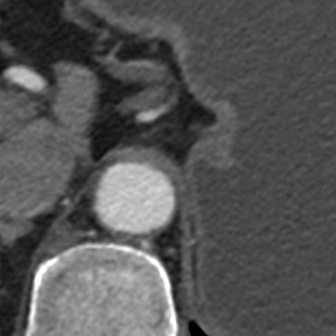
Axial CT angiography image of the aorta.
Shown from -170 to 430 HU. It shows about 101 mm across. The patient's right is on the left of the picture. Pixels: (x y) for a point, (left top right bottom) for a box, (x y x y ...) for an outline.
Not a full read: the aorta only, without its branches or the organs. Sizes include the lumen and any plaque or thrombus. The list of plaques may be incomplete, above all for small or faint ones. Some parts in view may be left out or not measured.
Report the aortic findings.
[{"segment": "aorta", "location": "outline (116 165 141 165 157 172 171 188 171 210 159 224 148 229 118 229 104 217 100 211 100 190 104 177)", "finding": "no aneurysm, dissection or stenosis", "size": "22 x 20 mm"}]